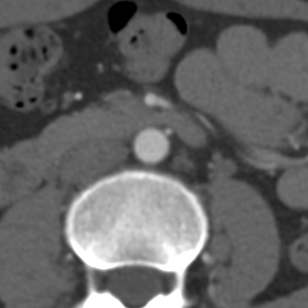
Transverse CT angiogram image through the abdomen.
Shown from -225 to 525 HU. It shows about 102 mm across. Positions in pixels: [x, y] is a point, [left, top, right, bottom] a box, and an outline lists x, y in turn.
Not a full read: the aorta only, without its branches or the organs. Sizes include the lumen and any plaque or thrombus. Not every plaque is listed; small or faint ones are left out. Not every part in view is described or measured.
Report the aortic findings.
Abdominal aorta [135, 129, 167, 161]: unremarkable, measuring 11 by 10 mm. Contrast-filled lumen: near 290 HU.